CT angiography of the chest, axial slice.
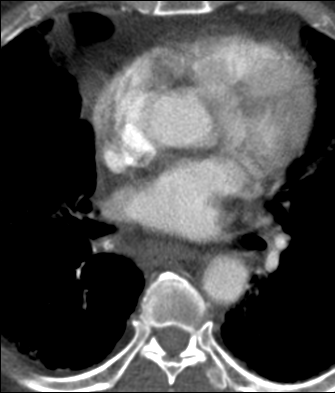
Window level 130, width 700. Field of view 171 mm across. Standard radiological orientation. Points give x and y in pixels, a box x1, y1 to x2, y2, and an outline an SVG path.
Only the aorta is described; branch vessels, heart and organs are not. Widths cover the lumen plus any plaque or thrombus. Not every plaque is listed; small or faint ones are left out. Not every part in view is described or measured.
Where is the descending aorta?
Outline M212 258L235 261L245 270L241 290L232 300L213 298L200 287L199 271Z.
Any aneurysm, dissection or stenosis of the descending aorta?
Not aneurysmal, dissected or narrowed.
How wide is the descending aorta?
Diameter about 23 mm.
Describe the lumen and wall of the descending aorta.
Lumen: about 280 HU. Non-calcified plaque or thrombus: outline M212 258L215 259L214 263L205 273L203 285L200 286L199 271Z, on the right anterior side, near 80 HU.